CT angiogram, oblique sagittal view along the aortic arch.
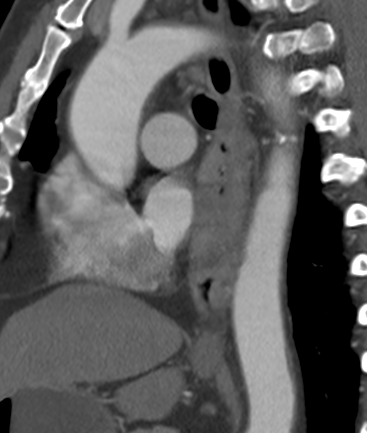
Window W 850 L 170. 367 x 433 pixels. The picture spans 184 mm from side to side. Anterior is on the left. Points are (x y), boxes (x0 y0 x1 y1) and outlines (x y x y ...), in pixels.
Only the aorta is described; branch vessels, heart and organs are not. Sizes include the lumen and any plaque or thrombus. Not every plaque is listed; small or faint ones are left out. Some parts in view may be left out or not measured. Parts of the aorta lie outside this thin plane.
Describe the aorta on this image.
Aorta from the ascending part to the arch: outline (119 24 127 24 127 39 154 27 206 35 206 42 204 39 200 48 157 78 143 99 136 119 135 156 130 172 123 175 125 183 119 185 99 183 99 175 79 148 71 118 80 82 107 44 111 27)
- finding: not aneurysmal, dissected or narrowed
- size: greatest width here about 33 mm
Aorta from the descending thoracic part to the diaphragm: outline (284 158 288 165 288 200 278 250 276 296 283 355 289 357 293 367 295 393 288 432 248 432 252 418 251 394 238 345 235 299 241 270 248 258 248 244 256 228 257 209 268 185 274 183 272 173 276 163)
- finding: no aneurysm, dissection or stenosis
- size: up to about 23 mm wide on this picture
- non-calcified wall material: outline (286 357 289 357 293 367 291 371 293 382 290 381 288 375), about 80 HU